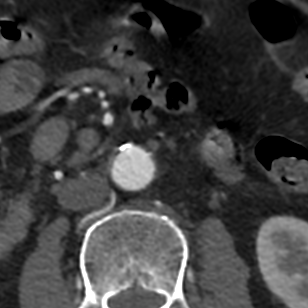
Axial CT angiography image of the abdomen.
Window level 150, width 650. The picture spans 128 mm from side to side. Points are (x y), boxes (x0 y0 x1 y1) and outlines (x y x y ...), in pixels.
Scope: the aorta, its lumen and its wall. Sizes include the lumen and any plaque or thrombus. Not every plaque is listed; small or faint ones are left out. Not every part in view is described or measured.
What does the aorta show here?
[{"segment": "abdominal aorta", "location": "(111 146 153 190)", "finding": "no aneurysm, dissection or stenosis", "size": "measuring 20 by 18 mm", "calcified plaque": "(123 147), along the right anterior wall"}]